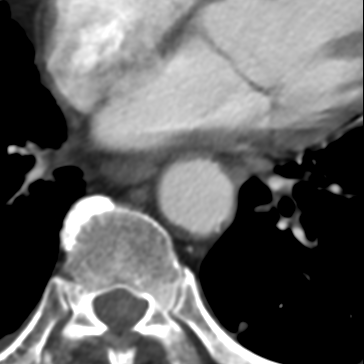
CT angiography of the chest, axial slice.
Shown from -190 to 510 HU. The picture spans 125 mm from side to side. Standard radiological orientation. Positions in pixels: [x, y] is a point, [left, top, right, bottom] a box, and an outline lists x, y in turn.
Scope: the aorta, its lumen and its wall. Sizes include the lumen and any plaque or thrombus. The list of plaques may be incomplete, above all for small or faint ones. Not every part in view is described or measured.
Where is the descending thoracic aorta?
[162, 162, 235, 236].
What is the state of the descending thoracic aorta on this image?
No aneurysm, dissection or stenosis.
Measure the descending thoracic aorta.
27 x 25 mm.
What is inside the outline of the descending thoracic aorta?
Contrast-filled lumen: about 310 HU. Non-calcified wall material: [182, 229], on the right posterior side, near 70 HU.